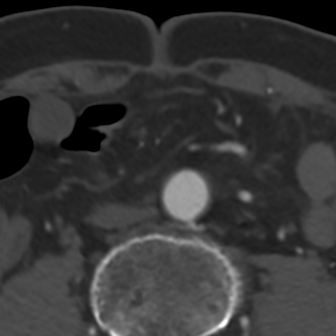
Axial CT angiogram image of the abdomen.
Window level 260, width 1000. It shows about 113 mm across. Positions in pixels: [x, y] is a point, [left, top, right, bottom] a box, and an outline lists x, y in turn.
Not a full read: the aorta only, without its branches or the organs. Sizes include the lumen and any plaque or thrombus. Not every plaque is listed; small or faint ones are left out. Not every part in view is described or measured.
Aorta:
Abdominal aorta outline [181, 170, 199, 174, 207, 188, 207, 201, 195, 217, 175, 217, 162, 200, 166, 183]: not aneurysmal, dissected or narrowed, 16 x 15 mm.
Impression:
No aneurysm, dissection or stenosis here.